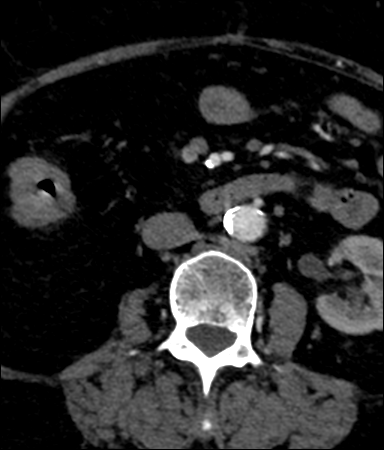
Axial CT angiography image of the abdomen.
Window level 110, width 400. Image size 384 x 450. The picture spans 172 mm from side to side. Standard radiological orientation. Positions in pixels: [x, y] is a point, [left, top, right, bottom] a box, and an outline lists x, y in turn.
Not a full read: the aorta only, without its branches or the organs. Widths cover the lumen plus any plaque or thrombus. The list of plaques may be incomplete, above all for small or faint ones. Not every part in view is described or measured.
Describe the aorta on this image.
Abdominal aorta outline [237, 204, 252, 204, 263, 215, 263, 230, 253, 240, 237, 240, 225, 230, 225, 213]: no aneurysm, dissection or stenosis, 18 x 16 mm. Lumen: outline [240, 206, 256, 207, 255, 211, 264, 219, 261, 233, 254, 239, 241, 240, 234, 236, 233, 220], about 210 HU. Calcified plaque: [227, 224], along the right wall; [259, 212], along the left anterior wall.